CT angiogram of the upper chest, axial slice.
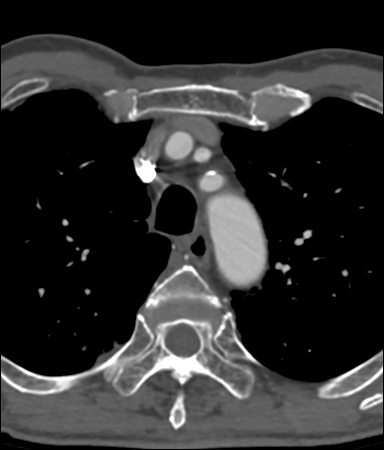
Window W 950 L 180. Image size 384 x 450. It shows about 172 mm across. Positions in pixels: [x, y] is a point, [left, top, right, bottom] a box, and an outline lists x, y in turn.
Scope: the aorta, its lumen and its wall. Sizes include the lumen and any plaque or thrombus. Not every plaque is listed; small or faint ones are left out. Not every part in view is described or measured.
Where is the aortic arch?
[210, 198, 263, 279].
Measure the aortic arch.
Cut lengthwise, about 20 mm wide.
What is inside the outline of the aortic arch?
Lumen: near 370 HU.
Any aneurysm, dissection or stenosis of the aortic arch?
No aneurysm, dissection or stenosis.